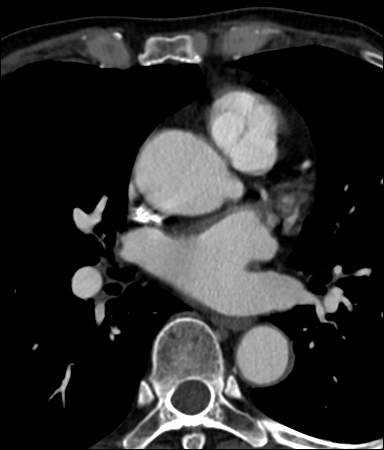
Axial CT angiogram image of the chest.
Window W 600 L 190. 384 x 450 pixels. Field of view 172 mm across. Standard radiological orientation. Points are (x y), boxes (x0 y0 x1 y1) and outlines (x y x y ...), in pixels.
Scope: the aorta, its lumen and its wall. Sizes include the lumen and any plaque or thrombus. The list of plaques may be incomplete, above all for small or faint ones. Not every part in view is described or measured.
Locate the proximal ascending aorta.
(134 129 227 215).
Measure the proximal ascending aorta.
Measuring 43 by 38 mm.
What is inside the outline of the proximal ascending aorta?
Contrast-filled lumen: near 290 HU.
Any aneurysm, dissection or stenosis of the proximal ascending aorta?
Mild dilatation; no dissection or stenosis.
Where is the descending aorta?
(237 326 287 383).
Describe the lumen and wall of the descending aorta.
Contrast-filled lumen: near 280 HU.
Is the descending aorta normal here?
No aneurysm, dissection or stenosis.
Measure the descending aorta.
Measuring 27 by 23 mm.